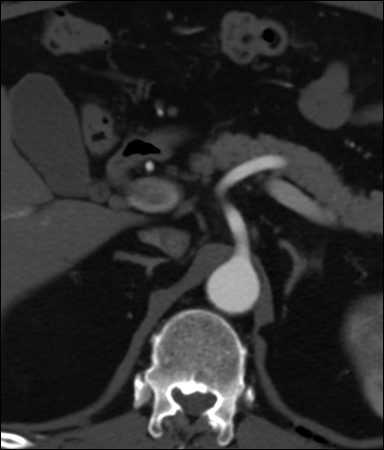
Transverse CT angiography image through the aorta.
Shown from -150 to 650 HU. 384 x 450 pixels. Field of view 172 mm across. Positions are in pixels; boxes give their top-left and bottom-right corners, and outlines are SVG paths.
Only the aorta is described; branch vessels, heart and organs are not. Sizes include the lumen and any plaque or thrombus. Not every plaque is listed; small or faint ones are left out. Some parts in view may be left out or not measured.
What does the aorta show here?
Aorta outline M235 260H248L258 280L257 299L242 312H228L218 308L207 293L210 275L221 264Z: no aneurysm, dissection or stenosis, 24 x 23 mm.